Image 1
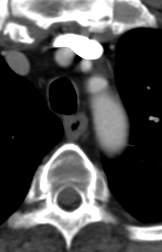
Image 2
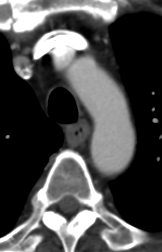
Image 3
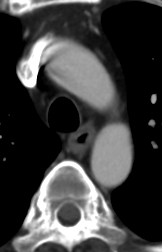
Consecutive axial CT angiography images running from head to feet.
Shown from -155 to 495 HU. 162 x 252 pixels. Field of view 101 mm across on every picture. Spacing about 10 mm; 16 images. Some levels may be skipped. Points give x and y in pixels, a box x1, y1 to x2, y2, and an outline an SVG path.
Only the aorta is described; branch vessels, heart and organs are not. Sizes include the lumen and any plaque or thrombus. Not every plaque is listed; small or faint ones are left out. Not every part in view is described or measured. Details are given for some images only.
Image 2. Aortic arch outline M64 60H92L115 84L123 96L133 132V148L129 160L118 171L104 172L94 162L91 144L95 122L88 108L71 85L67 77V71L62 66Z: not aneurysmal, dissected or narrowed, cut lengthwise, about 26 mm wide.
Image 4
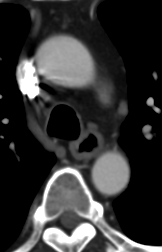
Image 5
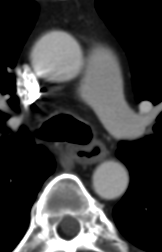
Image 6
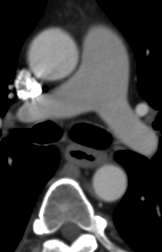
Image 5. Ascending aorta x1=32 y1=32 x2=82 y2=80: single lumen, without aneurysm or stenosis, 33 x 30 mm. Descending thoracic aorta x1=93 y1=161 x2=127 y2=198: not aneurysmal, dissected or narrowed, 24 x 22 mm.
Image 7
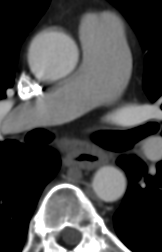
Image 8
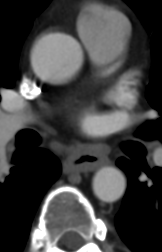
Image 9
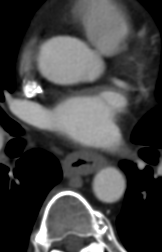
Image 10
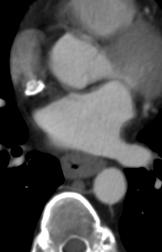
Image 10. Descending thoracic aorta x1=94 y1=169 x2=124 y2=202: no aneurysm, dissection or stenosis, about 20 mm across.
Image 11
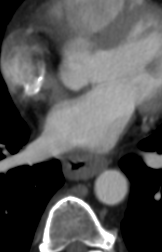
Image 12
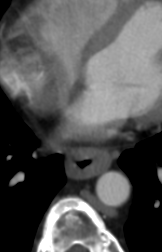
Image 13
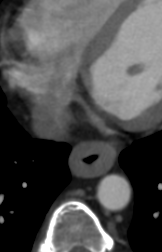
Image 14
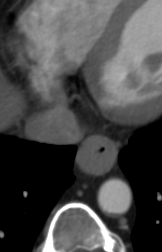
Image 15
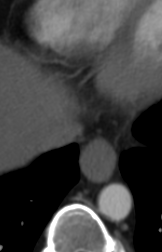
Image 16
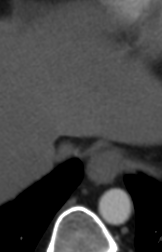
Image 16. Aorta x1=100 y1=189 x2=130 y2=223: not aneurysmal, dissected or narrowed, about 21 mm across.
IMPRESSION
No dissection or stenosis on these images.